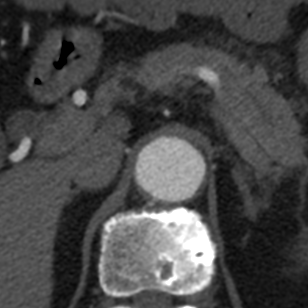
CT angiography of the aorta, axial slice.
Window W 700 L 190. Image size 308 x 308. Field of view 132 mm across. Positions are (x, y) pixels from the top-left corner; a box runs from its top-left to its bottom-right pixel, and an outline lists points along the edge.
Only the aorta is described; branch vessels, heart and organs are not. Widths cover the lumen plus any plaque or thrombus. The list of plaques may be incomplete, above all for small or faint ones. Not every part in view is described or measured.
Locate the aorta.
Outline (160, 138) (185, 141) (201, 157) (204, 172) (190, 197) (179, 200) (158, 198) (138, 181) (136, 164) (139, 154) (146, 146).
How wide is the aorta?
Diameter about 28 mm.
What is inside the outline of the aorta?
Patent lumen: near 300 HU.
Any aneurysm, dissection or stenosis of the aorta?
No aneurysm, dissection or stenosis.